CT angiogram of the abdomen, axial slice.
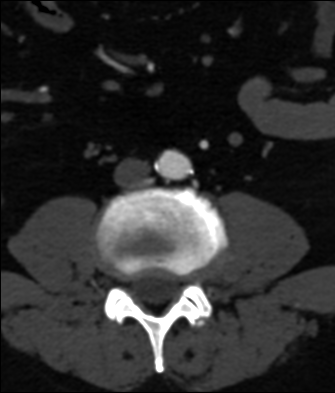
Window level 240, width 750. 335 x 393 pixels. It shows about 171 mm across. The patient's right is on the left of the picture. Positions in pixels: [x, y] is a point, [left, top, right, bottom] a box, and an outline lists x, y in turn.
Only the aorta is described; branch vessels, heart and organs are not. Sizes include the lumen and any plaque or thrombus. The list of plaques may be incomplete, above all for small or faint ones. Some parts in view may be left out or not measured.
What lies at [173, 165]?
Lumen of the abdominal aorta.
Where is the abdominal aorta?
[156, 152, 190, 178].
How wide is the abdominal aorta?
Short axis about 14 mm (oblique cut).
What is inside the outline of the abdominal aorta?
Lumen: near 350 HU. Calcified plaque: [156, 166], along the right wall.
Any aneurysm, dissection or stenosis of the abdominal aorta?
Not aneurysmal, dissected or narrowed.